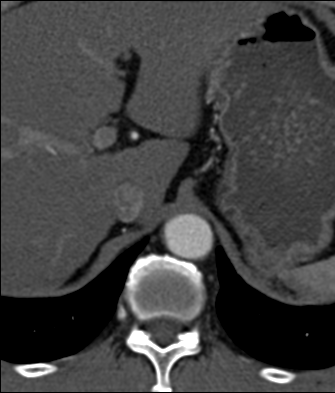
Axial CT angiogram image of the aorta.
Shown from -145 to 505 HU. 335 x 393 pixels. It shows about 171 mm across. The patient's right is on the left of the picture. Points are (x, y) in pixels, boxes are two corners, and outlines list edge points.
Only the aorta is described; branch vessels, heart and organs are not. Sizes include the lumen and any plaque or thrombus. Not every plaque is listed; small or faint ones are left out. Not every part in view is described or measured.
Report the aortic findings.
Aorta (166, 216)-(210, 256): not aneurysmal, dissected or narrowed, 23 x 21 mm. Lumen: about 270 HU.